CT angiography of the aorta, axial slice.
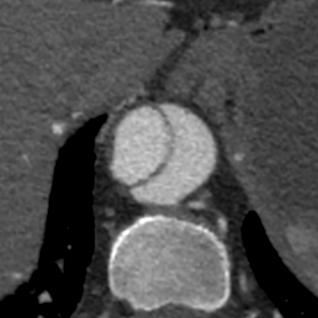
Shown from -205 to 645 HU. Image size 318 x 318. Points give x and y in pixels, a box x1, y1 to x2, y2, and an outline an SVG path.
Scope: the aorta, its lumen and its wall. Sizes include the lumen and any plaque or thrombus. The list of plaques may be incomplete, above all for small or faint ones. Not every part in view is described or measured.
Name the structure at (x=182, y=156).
False lumen of the aorta.
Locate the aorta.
x1=110 y1=103 x2=215 y2=206.
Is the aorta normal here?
Dissection.
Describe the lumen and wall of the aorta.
True lumen: outline M143 105H149L162 115L167 125V131L162 134L169 135V150L162 166L150 173L148 180H143L140 173L137 175L139 180L132 185L138 190L133 196V186L115 178L110 164L117 124L127 112Z, along the right wall, near 400 HU. False lumen: (x=182, y=156), along the left wall, near 380 HU.